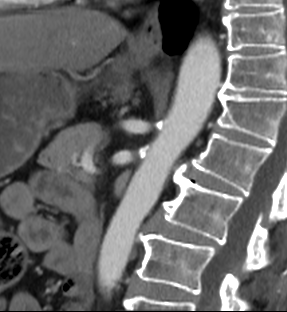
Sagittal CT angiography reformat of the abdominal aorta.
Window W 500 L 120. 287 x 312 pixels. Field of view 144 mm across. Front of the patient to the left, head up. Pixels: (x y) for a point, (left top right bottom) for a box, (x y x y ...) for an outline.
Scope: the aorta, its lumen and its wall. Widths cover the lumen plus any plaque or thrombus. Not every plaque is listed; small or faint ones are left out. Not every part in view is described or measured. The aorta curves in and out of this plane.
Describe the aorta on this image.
Aorta from the diaphragm to the abdominal part outline (199 38 212 40 219 55 215 101 141 220 117 285 103 289 98 269 103 241 142 163 138 152 157 137 154 124 164 120 172 108 182 63): no aneurysm, dissection or stenosis, up to about 20 mm wide on this picture. Calcified plaque: (143 154); (159 124).